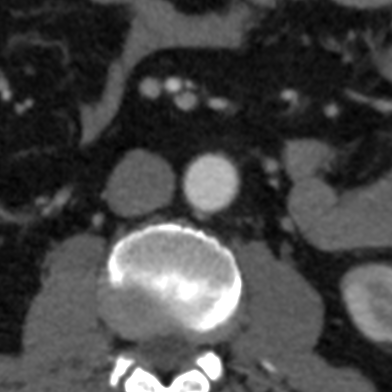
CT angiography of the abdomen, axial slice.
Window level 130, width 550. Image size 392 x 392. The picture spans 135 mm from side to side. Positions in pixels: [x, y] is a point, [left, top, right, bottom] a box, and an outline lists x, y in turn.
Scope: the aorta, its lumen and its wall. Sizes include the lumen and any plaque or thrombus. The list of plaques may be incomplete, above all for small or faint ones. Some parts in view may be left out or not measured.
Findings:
Abdominal aorta outline [204, 158, 222, 160, 232, 172, 232, 192, 212, 208, 202, 208, 188, 194, 188, 174]: unremarkable, diameter about 17 mm.
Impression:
Normal aorta here.